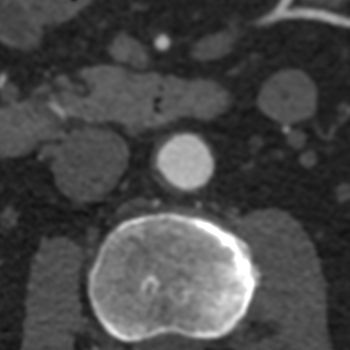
Axial CT angiography image of the abdomen.
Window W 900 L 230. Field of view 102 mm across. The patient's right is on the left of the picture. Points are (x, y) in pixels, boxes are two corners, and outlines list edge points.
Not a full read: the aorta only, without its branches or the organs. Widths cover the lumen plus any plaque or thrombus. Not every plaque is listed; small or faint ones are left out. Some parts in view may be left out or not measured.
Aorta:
Abdominal aorta outline (175, 135) (198, 137) (212, 158) (208, 179) (194, 189) (177, 187) (158, 168) (158, 152): no aneurysm, dissection or stenosis, diameter about 16 mm.
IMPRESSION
No aneurysm, dissection or stenosis here.